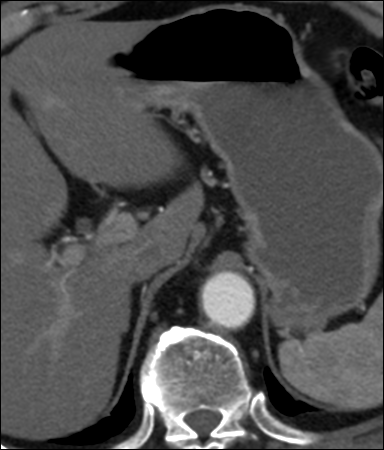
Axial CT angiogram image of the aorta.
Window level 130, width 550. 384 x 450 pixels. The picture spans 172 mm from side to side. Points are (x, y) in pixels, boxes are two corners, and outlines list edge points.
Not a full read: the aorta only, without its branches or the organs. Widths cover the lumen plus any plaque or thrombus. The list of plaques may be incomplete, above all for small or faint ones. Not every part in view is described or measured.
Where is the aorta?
Outline (219, 275) (236, 276) (251, 290) (251, 309) (239, 324) (223, 324) (213, 320) (204, 306) (204, 288).
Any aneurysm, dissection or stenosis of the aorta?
Not aneurysmal, dissected or narrowed.
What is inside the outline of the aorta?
Contrast-filled lumen: about 270 HU.
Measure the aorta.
Measuring 23 by 21 mm.